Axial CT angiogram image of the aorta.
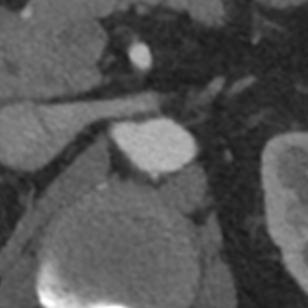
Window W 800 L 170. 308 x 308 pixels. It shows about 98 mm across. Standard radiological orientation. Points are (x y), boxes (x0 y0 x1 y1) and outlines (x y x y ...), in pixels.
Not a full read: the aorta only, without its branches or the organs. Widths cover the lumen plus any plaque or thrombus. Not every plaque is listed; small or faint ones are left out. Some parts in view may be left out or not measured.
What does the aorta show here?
Aorta: (122 120 192 172)
- finding: not aneurysmal, dissected or narrowed
- size: about 16 mm wide, cut at a slant
- contrast-filled lumen: about 300 HU